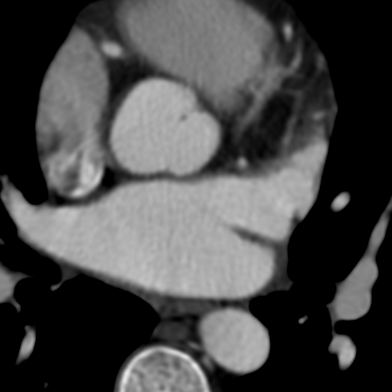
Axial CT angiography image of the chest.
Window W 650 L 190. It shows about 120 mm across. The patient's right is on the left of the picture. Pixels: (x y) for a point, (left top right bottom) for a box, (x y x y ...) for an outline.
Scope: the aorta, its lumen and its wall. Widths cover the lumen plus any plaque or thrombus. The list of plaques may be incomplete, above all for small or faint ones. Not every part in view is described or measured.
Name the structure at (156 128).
Contrast-filled lumen of the ascending aorta.
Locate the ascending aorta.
Outline (143 82 174 84 192 98 192 109 214 124 214 148 189 173 174 173 167 168 132 170 119 159 112 143 112 129 130 93).
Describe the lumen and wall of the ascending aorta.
Contrast-filled lumen: about 300 HU.
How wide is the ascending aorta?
Measuring 32 by 28 mm.
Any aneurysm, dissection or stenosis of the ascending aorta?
Single lumen, without aneurysm or stenosis.
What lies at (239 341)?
Contrast-filled lumen of the descending thoracic aorta.
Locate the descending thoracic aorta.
Outline (222 311 244 313 262 327 266 353 257 367 235 369 215 358 206 340 206 322).
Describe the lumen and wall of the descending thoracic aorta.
Contrast-filled lumen: near 290 HU.
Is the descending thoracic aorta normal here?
Unremarkable.
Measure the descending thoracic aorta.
21 x 17 mm.